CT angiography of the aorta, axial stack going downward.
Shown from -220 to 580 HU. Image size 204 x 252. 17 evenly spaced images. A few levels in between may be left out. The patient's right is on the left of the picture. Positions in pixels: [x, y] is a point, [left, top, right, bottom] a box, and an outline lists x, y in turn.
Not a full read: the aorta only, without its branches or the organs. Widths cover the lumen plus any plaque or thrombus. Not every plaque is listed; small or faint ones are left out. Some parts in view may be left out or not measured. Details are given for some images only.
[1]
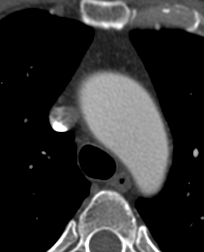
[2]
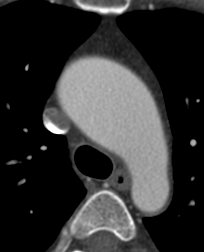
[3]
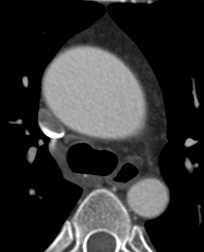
Image 1. Aortic arch outline [104, 72, 117, 73, 134, 80, 148, 94, 161, 118, 167, 139, 168, 155, 161, 183, 154, 192, 142, 192, 128, 166, 94, 135, 84, 118, 80, 103, 80, 90, 83, 82, 96, 73]: aneurysm.
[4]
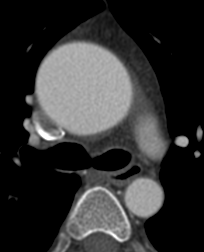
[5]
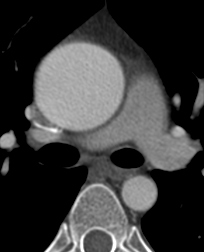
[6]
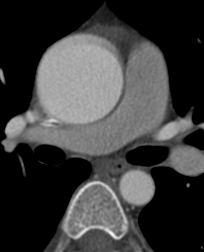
Image 6. Proximal ascending aorta outline [79, 34, 93, 35, 109, 42, 119, 61, 123, 83, 116, 103, 106, 114, 100, 119, 89, 121, 82, 126, 76, 124, 72, 126, 65, 123, 59, 124, 39, 110, 37, 77, 39, 64, 44, 55, 62, 39]: aneurysmal. Descending aorta outline [134, 170, 144, 172, 154, 186, 150, 198, 138, 205, 124, 199, 120, 191, 122, 177, 127, 172]: not aneurysmal, dissected or narrowed.
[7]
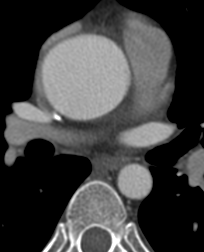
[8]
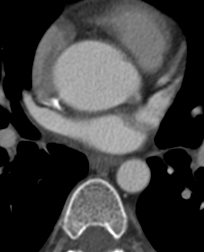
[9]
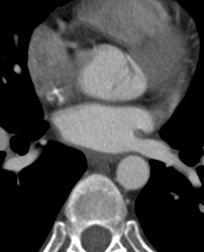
Image 7. Proximal ascending aorta outline [80, 34, 93, 34, 110, 39, 120, 48, 126, 58, 130, 72, 129, 84, 121, 101, 106, 113, 91, 119, 72, 119, 55, 110, 51, 105, 43, 105, 41, 99, 44, 93, 39, 89, 42, 82, 41, 66, 45, 55, 58, 42]: aneurysm. Descending aorta outline [128, 165, 142, 166, 150, 174, 150, 189, 141, 198, 127, 196, 121, 192, 118, 186, 118, 176, 121, 169]: no aneurysm, dissection or stenosis.
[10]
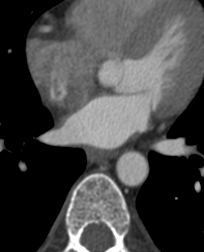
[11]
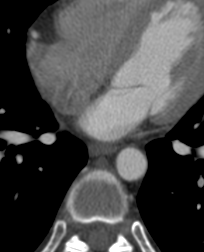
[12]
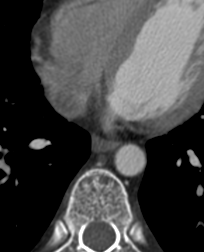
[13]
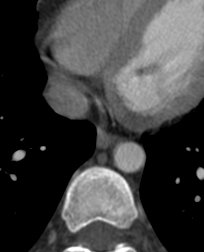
Image 12. Descending aorta outline [124, 145, 134, 145, 143, 153, 144, 164, 135, 174, 123, 174, 115, 163, 115, 155]: single lumen, without aneurysm or stenosis.
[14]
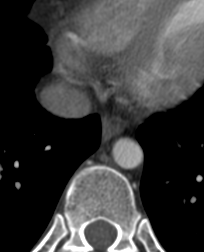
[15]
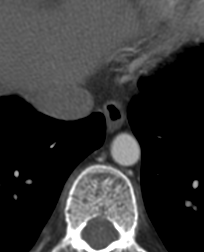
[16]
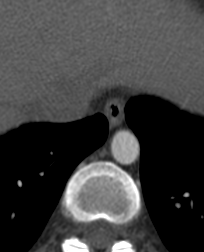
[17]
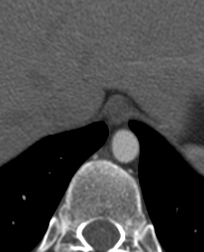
Image 16. Descending aorta outline [120, 131, 127, 131, 137, 141, 138, 153, 133, 161, 127, 164, 118, 161, 111, 149, 115, 134]: single lumen, without aneurysm or stenosis.
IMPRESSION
Aneurysm of the ascending aorta and aortic arch, seen from images 1 to 7, widest on image 4.